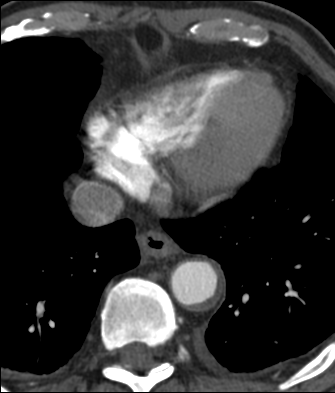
Transverse CT angiography image through the chest.
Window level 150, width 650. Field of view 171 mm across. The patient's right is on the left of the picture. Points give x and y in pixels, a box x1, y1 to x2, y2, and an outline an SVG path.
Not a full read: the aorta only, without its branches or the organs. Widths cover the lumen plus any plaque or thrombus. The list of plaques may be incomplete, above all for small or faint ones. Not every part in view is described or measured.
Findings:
Descending thoracic aorta outline M189 257L208 259L214 262L223 274L222 295L211 306L205 308L185 306L170 291L169 276L173 267L179 261Z: non-enhancing wall thickening beside the lumen, 29 x 27 mm. Lumen: outline M186 262H206L214 271L213 293L200 302L189 304L180 302L173 291L172 276L178 267Z, taking 65% of the vessel's area, about 310 HU. Wall thickening: outline M189 257H199L201 260L186 261L175 270L173 269L179 261Z, along the right anterior wall; outline M207 259L220 268L224 278V289L220 298L211 306L194 308L193 304L210 297L216 287V274L206 261Z, along the left wall.
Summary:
Non-enhancing wall thickening of the descending thoracic aorta.